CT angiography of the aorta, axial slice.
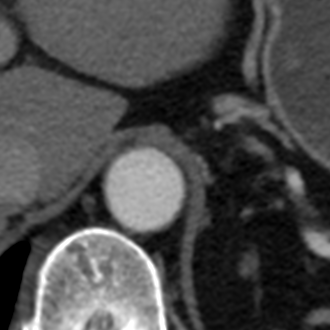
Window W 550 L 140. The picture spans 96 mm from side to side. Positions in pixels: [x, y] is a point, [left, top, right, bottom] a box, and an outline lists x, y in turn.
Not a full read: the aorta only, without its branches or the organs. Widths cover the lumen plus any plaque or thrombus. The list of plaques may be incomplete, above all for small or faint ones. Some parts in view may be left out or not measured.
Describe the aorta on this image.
Aorta: [109, 149, 179, 229]
- finding: not aneurysmal, dissected or narrowed
- size: measuring 23 by 21 mm